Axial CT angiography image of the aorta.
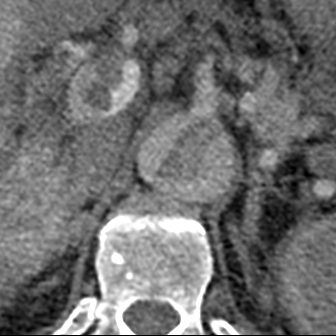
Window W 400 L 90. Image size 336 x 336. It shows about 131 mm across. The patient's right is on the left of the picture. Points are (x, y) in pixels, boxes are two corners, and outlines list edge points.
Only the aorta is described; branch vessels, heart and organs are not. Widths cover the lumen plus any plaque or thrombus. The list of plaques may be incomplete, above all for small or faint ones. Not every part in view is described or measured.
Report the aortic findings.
Aorta outline (190, 111) (210, 111) (215, 116) (228, 136) (232, 175) (225, 190) (207, 201) (166, 202) (157, 195) (155, 186) (140, 175) (137, 136) (153, 131) (175, 114): aneurysm with dissection, measuring 38 by 36 mm. True lumen: (149, 153), on the right anterior side. False lumen: outline (223, 131) (230, 147) (217, 149) (232, 154) (232, 164) (223, 166) (232, 169) (228, 184) (220, 183) (224, 191) (206, 201) (163, 201) (157, 181) (149, 179) (154, 174) (177, 181) (184, 162) (191, 173) (184, 178) (195, 178) (203, 158) (198, 151), on the left posterior side; (202, 132), on the left anterior side.